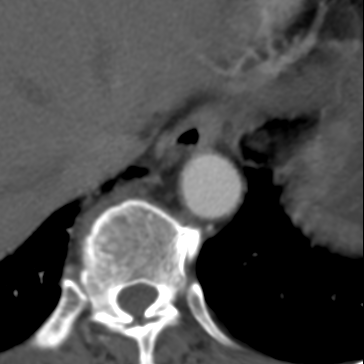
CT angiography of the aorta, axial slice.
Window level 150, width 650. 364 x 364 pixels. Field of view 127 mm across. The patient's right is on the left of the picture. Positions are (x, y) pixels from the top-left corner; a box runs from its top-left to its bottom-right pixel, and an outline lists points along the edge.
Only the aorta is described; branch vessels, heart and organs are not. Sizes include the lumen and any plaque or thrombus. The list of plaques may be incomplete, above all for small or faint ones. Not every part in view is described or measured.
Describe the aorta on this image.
Aorta outline (199, 156) (216, 156) (224, 160) (238, 178) (238, 197) (220, 215) (195, 213) (187, 203) (183, 174): not aneurysmal, dissected or narrowed, diameter about 20 mm.